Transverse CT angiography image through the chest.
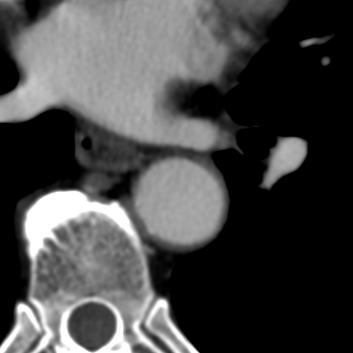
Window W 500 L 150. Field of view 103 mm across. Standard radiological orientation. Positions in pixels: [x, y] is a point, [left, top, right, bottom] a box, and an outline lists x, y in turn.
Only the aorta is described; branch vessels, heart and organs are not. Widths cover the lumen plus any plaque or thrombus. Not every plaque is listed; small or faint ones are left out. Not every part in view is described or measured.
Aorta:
Descending thoracic aorta [136, 159, 223, 243]: single lumen, without aneurysm or stenosis, diameter about 25 mm.
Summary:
No aneurysm, dissection or stenosis here.